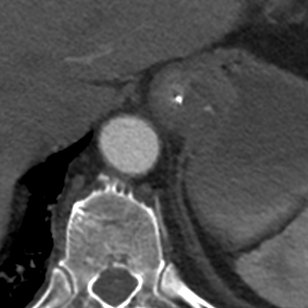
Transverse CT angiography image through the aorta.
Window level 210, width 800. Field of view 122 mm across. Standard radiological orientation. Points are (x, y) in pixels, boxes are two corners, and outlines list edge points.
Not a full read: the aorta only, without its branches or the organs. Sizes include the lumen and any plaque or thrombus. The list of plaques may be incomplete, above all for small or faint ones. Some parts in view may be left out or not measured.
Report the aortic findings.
Aorta: (101, 117)-(156, 172)
- finding: single lumen, without aneurysm or stenosis
- size: about 22 mm across